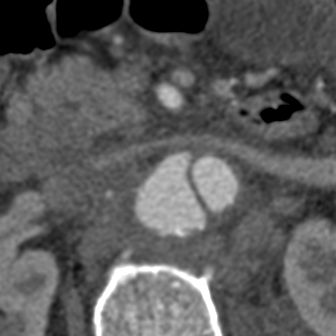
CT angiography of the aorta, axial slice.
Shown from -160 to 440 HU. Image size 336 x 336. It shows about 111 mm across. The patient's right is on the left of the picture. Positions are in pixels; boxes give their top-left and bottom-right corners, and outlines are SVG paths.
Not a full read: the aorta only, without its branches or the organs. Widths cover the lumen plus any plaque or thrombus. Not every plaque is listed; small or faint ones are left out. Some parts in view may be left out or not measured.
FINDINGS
Aorta x1=136 y1=154 x2=237 y2=239: dissection, 34 x 27 mm. True lumen: outline M204 156L223 161L237 181L235 193L220 210H212L207 205L193 179V165Z, on the left anterior side, near 250 HU. False lumen: outline M174 154L189 156L184 177L204 217L193 229L174 224L162 235L138 218L136 200L138 190L147 179Z, on the right side, near 250 HU. Non-calcified wall material: (x=192, y=234), on the posterior side; outline M198 196L212 211L219 212L217 221L209 229L205 228V213L197 202Z, on the left posterior side.
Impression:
Dissection of the aorta.